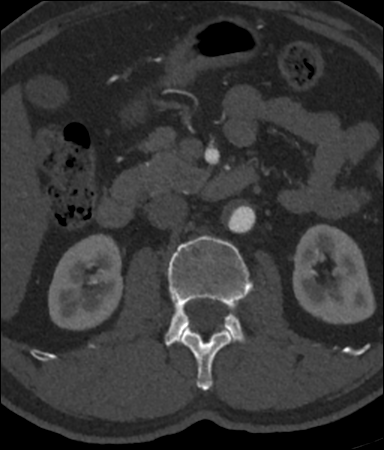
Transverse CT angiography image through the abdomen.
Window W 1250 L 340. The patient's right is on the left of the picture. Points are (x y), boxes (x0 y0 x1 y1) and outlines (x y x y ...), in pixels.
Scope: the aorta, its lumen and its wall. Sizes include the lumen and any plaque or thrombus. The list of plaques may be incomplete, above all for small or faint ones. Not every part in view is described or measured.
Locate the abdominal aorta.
Outline (236 201 244 203 246 207 252 210 254 215 254 221 244 231 235 231 227 227 222 218 225 207).
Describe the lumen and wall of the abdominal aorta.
True lumen: outline (241 206 252 210 254 221 246 230 235 231 228 224 234 211), near 520 HU. False lumen: (228 210), on the right anterior side, near 50 HU.
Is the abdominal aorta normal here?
Dissected, with a true and a false lumen.